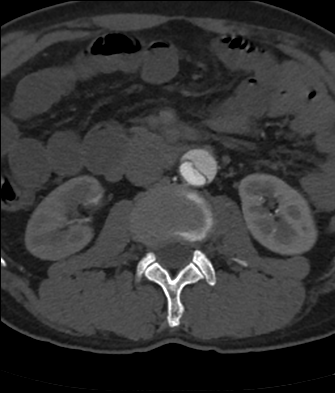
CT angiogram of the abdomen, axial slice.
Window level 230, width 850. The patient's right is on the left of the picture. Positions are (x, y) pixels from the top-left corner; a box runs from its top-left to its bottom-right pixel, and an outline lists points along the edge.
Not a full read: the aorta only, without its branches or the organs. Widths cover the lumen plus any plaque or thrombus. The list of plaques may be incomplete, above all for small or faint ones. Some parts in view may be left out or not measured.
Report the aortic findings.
[{"segment": "abdominal aorta", "location": "(179, 149)-(216, 185)", "finding": "dissected, with a true and a false lumen", "true lumen": "outline (183, 162) (193, 164) (202, 172) (205, 179) (202, 185) (187, 183) (179, 171) (179, 167), along the right posterior wall", "false lumen": "outline (192, 149) (204, 149) (214, 159) (216, 168) (210, 181) (206, 176) (204, 177) (203, 172) (195, 164) (189, 162) (190, 159) (181, 159) (185, 153), on the left anterior side, near 280 HU"}]